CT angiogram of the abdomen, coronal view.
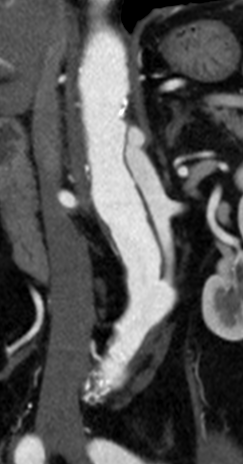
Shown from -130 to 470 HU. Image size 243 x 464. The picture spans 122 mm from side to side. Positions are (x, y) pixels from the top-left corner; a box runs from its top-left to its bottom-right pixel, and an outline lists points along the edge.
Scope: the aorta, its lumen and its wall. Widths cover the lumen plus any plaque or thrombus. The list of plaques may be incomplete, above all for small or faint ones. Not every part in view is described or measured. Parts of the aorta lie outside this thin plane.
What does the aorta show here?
Aorta from the descending thoracic part to the abdominal part outline (95, 25) (114, 30) (125, 47) (129, 94) (118, 112) (145, 133) (141, 148) (168, 199) (179, 203) (169, 218) (176, 299) (136, 371) (105, 392) (85, 390) (91, 389) (90, 376) (101, 371) (98, 356) (114, 344) (114, 323) (129, 295) (122, 258) (90, 201) (86, 133) (75, 106) (78, 68): dissection, up to about 35 mm wide on this picture. True lumen: (142, 171), about 330 HU. False lumen: outline (95, 25) (114, 30) (125, 47) (129, 92) (118, 107) (126, 142) (121, 158) (157, 242) (161, 288) (174, 297) (129, 360) (126, 379) (111, 391) (103, 379) (95, 381) (103, 374) (98, 358) (116, 348) (114, 324) (129, 295) (122, 258) (90, 199) (86, 133) (77, 105) (78, 68), about 390 HU. Non-calcified wall material: outline (163, 322) (165, 323) (164, 328) (153, 340) (134, 371) (133, 363) (142, 346).